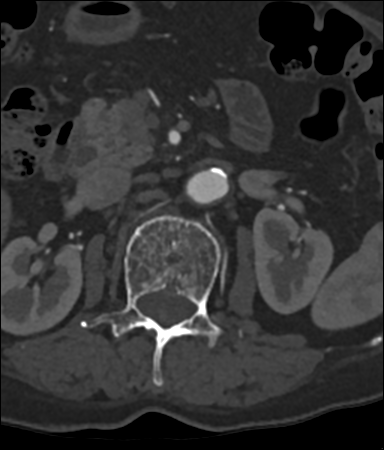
Transverse CT angiogram image through the abdomen.
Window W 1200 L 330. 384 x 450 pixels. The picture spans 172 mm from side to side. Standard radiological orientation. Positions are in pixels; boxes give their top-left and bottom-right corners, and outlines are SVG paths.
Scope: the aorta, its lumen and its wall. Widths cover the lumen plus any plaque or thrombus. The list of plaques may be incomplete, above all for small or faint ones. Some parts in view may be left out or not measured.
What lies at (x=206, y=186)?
Patent lumen of the abdominal aorta.
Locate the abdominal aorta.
Outline M211 167H221L227 171V189L218 197L199 201L189 192V182Z.
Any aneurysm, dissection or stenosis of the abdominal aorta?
Single lumen, without aneurysm or stenosis.
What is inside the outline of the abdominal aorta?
Patent lumen: about 450 HU. Wall calcification: (x=215, y=170), along the left anterior wall.
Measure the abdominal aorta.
Short axis about 14 mm (oblique cut).